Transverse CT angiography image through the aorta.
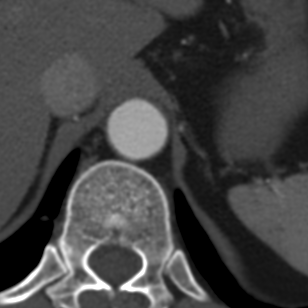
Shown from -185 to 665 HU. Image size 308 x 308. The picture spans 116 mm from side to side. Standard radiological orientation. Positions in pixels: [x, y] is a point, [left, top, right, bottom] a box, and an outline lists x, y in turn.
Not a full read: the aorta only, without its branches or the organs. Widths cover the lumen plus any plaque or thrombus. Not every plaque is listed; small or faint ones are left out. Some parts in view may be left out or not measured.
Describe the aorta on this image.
Aorta [109, 99, 167, 158]: no aneurysm, dissection or stenosis, measuring 23 by 22 mm.